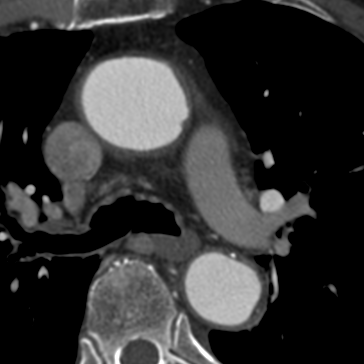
CT angiography of the chest, axial slice.
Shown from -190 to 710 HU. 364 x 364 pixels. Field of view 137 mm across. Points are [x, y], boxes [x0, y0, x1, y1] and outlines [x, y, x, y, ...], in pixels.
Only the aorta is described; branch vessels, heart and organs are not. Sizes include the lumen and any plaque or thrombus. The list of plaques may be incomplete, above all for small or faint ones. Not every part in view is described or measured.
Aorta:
Ascending aorta [83, 47, 186, 149]: borderline in width, below aneurysm size; no dissection or stenosis, short axis about 35 mm (oblique cut).
Descending aorta [185, 252, 259, 324]: not aneurysmal, dissected or narrowed, 30 x 26 mm.
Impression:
Borderline calibre of the ascending aorta.